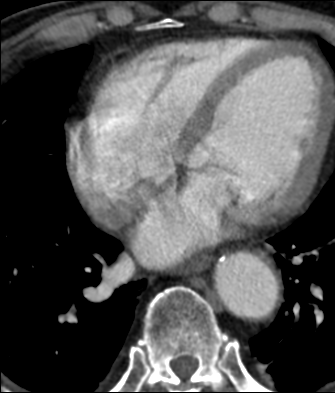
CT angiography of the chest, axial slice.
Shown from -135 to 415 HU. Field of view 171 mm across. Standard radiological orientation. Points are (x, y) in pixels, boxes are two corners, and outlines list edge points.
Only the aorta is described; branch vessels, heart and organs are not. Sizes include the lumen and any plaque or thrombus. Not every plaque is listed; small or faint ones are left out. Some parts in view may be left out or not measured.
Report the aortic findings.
Descending thoracic aorta (216, 246)-(282, 324): mildly dilated, about 32 mm wide, cut at a slant. Patent lumen: outline (240, 252) (258, 257) (268, 266) (277, 282) (277, 299) (274, 301) (273, 308) (264, 316) (237, 315) (220, 298) (217, 277) (231, 266) (225, 260) (232, 254). Non-calcified wall material: (246, 249), along the anterior wall; (250, 320), on the left posterior side.